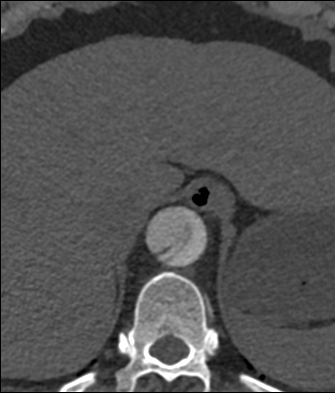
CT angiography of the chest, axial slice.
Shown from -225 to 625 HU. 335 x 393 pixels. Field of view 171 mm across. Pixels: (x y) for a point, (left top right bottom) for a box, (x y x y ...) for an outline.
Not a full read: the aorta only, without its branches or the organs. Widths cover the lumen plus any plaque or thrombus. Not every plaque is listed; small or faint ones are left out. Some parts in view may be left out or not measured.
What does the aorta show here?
Descending thoracic aorta: outline (177 207 193 211 202 221 206 233 202 252 186 265 167 264 149 248 147 243 148 227 153 218 167 208)
- finding: dissected, with a true and a false lumen
- size: measuring 31 by 30 mm
- true lumen: outline (183 232 187 234 187 237 182 240 184 244 177 248 178 251 171 253 173 256 161 260 160 255 172 247 170 241 173 236), on the posterior side, near 210 HU
- false lumen: (166 226), nearly circumferential, about 220 HU